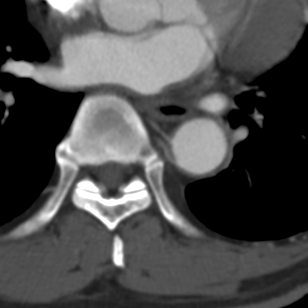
Transverse CT angiogram image through the chest.
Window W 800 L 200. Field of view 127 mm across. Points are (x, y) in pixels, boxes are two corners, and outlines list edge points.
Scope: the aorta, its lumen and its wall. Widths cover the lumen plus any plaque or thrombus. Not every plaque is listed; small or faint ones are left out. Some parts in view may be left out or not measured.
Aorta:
Descending thoracic aorta (174, 120)-(224, 171): single lumen, without aneurysm or stenosis, measuring 22 by 21 mm.
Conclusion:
No aneurysm, dissection or stenosis here.